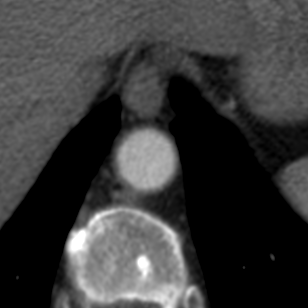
Axial CT angiography image of the aorta.
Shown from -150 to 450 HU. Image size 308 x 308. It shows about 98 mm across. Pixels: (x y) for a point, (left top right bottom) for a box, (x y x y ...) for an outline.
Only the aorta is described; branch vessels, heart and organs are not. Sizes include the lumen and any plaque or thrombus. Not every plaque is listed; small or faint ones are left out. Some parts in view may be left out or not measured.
FINDINGS
Aorta (115 127 179 191): not aneurysmal, dissected or narrowed, 21 x 21 mm. Lumen: outline (146 130 159 133 170 144 174 158 172 172 159 187 136 189 120 173 117 154 130 135).
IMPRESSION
No aneurysm, dissection or stenosis here.